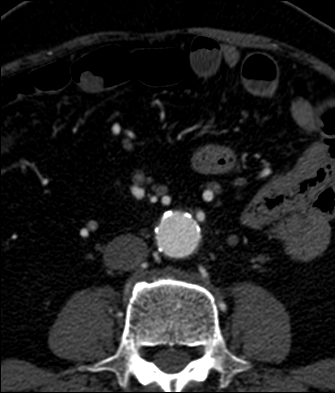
Transverse CT angiogram image through the abdomen.
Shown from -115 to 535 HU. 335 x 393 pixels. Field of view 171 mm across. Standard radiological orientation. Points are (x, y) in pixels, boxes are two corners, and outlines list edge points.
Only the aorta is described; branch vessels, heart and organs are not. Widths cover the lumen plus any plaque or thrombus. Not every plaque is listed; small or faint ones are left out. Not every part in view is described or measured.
Aorta:
Abdominal aorta (155, 210)-(203, 256): not aneurysmal, dissected or narrowed, about 25 mm across. Patent lumen: (177, 232), near 310 HU. Wall calcification: (156, 230), on the right side; (160, 249), on the right posterior side; (168, 213), along the right anterior wall; (187, 215), along the left anterior wall; (198, 229), on the left side.
Conclusion:
No aneurysm, dissection or stenosis here. Calcified plaque.